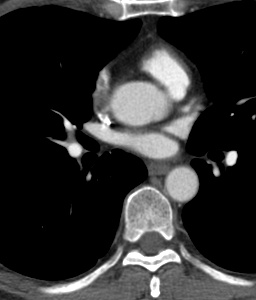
CT angiography of the chest, axial slice.
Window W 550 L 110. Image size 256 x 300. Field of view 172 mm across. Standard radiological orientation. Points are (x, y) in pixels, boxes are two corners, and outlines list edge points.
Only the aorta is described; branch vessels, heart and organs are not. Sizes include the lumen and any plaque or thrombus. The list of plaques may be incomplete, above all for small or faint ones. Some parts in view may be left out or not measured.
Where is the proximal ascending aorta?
(110, 82)-(169, 125).
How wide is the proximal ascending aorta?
Short axis about 29 mm (oblique cut).
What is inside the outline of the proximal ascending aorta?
Patent lumen: near 250 HU.
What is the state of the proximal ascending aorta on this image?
Normal.
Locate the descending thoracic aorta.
(166, 168)-(196, 200).
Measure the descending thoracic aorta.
22 x 21 mm.
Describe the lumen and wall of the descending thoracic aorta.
Patent lumen: near 240 HU.
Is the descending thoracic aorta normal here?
Normal.